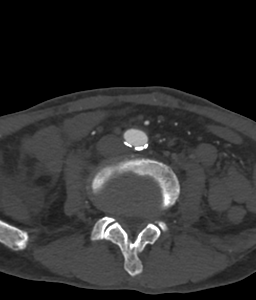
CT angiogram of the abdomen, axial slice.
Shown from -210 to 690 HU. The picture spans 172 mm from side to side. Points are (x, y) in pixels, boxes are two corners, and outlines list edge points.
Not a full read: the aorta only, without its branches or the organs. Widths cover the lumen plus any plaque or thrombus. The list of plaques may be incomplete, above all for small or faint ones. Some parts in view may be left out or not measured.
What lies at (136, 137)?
Patent lumen of the abdominal aorta.
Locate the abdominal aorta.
Outline (130, 129) (142, 131) (146, 135) (148, 142) (146, 148) (136, 150) (124, 143) (124, 133).
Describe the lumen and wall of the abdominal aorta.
Patent lumen: (136, 137), about 400 HU. Calcified plaque: (126, 143), along the right posterior wall; (139, 148), along the left posterior wall.
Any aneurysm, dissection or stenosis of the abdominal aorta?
Single lumen, without aneurysm or stenosis.
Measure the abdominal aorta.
About 14 mm wide, cut at a slant.